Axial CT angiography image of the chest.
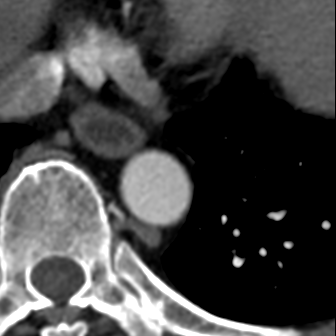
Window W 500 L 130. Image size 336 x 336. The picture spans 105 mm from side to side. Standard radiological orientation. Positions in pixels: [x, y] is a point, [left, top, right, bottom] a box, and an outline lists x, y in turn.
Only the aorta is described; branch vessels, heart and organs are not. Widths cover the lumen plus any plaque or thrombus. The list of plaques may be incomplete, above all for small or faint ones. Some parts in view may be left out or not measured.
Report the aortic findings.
Descending aorta: [125, 154, 186, 222]
- finding: not aneurysmal, dissected or narrowed
- size: diameter about 20 mm